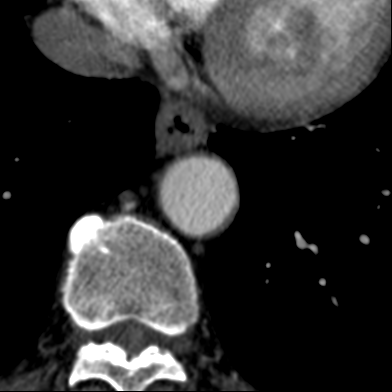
Transverse CT angiography image through the chest.
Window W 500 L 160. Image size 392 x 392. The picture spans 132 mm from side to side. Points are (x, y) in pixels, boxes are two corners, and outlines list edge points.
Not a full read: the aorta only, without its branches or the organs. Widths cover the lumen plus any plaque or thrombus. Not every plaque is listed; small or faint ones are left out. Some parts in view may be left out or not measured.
Aorta:
Descending thoracic aorta outline (193, 156) (217, 160) (229, 172) (235, 188) (235, 203) (229, 213) (213, 229) (203, 233) (180, 229) (164, 211) (162, 203) (162, 183) (168, 171) (181, 160): not aneurysmal, dissected or narrowed, 26 x 25 mm. Patent lumen: near 240 HU.
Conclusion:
No aneurysm, dissection or stenosis here.